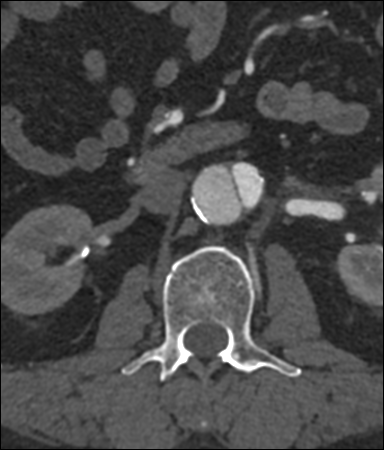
CT angiogram of the abdomen, axial slice.
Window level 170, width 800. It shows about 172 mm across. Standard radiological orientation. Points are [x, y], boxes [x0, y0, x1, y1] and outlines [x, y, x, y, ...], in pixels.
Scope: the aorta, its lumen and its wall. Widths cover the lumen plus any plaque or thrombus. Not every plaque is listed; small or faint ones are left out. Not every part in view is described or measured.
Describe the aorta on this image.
Abdominal aorta: [191, 164, 263, 222]
- finding: dissected, with a true and a false lumen
- size: 34 x 25 mm
- true lumen: outline [234, 164, 250, 164, 254, 167, 259, 175, 261, 187, 257, 203, 253, 207, 242, 206, 237, 217, 234, 217, 234, 199, 241, 199, 236, 193], along the left wall
- false lumen: outline [213, 165, 221, 165, 233, 174, 233, 221, 230, 222, 213, 222, 197, 203, 197, 196, 192, 192, 195, 180, 201, 173, 209, 171], along the right wall, about 260 HU
- wall calcification: [198, 212], along the right posterior wall